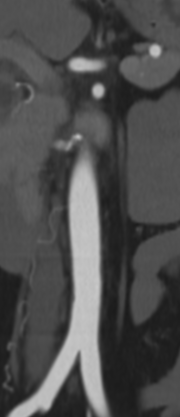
Coronal CT angiography reformat of the abdominal aorta.
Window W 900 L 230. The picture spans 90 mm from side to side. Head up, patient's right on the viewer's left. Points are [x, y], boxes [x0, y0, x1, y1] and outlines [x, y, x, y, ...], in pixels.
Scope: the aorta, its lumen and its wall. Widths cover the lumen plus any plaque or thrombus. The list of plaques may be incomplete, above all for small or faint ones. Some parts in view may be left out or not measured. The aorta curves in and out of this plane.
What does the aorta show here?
Abdominal aorta: [63, 156, 101, 362]
- finding: not aneurysmal, dissected or narrowed
- size: greatest width here about 14 mm